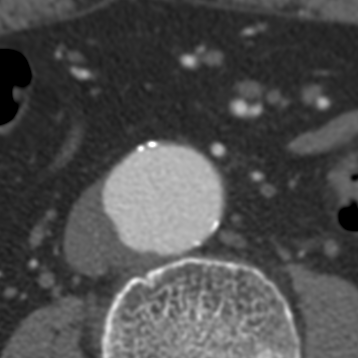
CT angiogram of the abdomen, axial slice.
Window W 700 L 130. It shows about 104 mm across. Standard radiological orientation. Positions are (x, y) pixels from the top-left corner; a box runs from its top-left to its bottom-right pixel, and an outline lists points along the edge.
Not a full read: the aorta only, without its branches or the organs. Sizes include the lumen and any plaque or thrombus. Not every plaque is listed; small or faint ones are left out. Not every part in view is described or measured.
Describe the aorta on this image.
Abdominal aorta: (104, 142)-(220, 254)
- finding: aneurysmal
- size: about 33 mm across
- lumen: near 270 HU
- calcified plaque: (152, 144), along the anterior wall; (215, 224), on the left posterior side